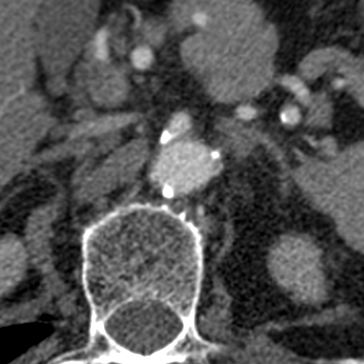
CT angiogram of the aorta, axial slice.
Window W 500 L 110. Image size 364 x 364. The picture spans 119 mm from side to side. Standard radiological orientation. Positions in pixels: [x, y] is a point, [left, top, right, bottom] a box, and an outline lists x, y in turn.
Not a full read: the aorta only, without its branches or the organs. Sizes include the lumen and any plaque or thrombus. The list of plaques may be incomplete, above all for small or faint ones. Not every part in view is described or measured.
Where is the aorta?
Outline [163, 133, 172, 133, 180, 141, 197, 141, 213, 151, 218, 156, 218, 168, 197, 187, 166, 196, 155, 179, 155, 164, 161, 154, 159, 137].
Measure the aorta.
About 20 mm across.
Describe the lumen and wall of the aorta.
Contrast-filled lumen: outline [176, 141, 203, 145, 213, 170, 203, 183, 186, 192, 175, 192, 168, 183, 160, 184, 155, 178, 155, 164, 161, 152, 170, 151]. Calcified plaque: [165, 136], along the right anterior wall; [167, 193], along the right posterior wall; [215, 154], along the left wall.
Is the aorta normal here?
No aneurysm, dissection or stenosis.